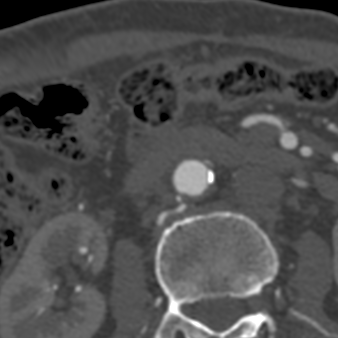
Transverse CT angiogram image through the abdomen.
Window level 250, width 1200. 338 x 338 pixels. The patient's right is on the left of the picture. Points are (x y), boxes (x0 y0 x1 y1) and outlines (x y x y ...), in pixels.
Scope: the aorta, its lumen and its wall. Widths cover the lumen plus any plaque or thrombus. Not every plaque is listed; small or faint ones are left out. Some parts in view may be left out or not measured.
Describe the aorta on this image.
Abdominal aorta: (171 158 214 196)
- finding: single lumen, without aneurysm or stenosis
- patent lumen: near 480 HU
- wall calcification: (210 178), on the left side